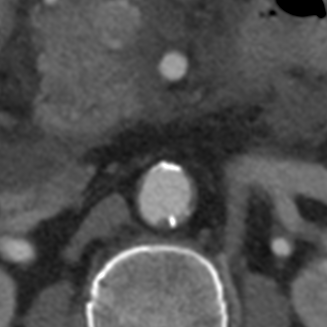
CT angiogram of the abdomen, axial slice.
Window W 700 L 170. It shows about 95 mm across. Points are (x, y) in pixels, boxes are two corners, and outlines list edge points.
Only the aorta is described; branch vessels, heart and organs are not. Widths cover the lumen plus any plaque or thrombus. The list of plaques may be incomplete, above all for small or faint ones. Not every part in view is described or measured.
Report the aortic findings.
Abdominal aorta: (132, 165)-(202, 229)
- finding: not aneurysmal, dissected or narrowed
- size: about 20 mm across
- lumen: outline (158, 172) (184, 177) (188, 196) (182, 215) (153, 221) (141, 210) (141, 193) (148, 174), near 260 HU
- non-calcified plaque or thrombus: outline (141, 178) (145, 184) (140, 193) (140, 210) (153, 223) (165, 218) (165, 229) (151, 229) (134, 212) (132, 189), on the right posterior side; outline (187, 171) (202, 188) (202, 203) (193, 216) (186, 208), along the left wall
- wall calcification: (166, 166), along the anterior wall; (172, 221), along the posterior wall